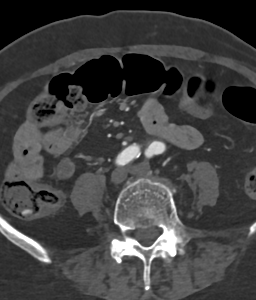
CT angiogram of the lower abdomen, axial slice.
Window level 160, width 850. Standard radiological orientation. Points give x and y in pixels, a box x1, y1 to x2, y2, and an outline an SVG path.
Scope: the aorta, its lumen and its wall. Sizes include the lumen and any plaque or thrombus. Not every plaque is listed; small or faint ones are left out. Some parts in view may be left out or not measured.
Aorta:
Left iliac artery (x=162, y=146): no dissection or stenosis seen.
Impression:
No dissection or stenosis here.